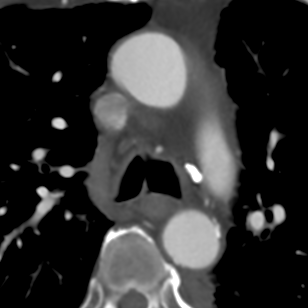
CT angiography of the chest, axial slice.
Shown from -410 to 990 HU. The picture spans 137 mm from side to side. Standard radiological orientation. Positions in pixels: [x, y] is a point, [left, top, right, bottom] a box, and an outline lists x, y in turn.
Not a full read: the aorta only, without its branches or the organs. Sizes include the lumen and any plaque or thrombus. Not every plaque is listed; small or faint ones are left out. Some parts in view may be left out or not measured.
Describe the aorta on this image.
Ascending aorta outline [146, 32, 171, 38, 179, 46, 183, 56, 185, 87, 180, 98, 166, 107, 148, 105, 140, 101, 112, 75, 112, 60, 117, 49, 135, 35]: no aneurysm, dissection or stenosis, diameter about 33 mm.
Descending thoracic aorta outline [184, 211, 198, 211, 221, 228, 215, 257, 206, 266, 179, 268, 171, 262, 171, 255, 163, 245, 166, 225, 176, 214]: single lumen, without aneurysm or stenosis, about 26 mm across. Wall calcification: [217, 234], on the left side.